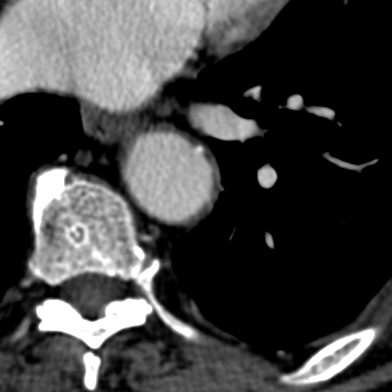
Transverse CT angiography image through the chest.
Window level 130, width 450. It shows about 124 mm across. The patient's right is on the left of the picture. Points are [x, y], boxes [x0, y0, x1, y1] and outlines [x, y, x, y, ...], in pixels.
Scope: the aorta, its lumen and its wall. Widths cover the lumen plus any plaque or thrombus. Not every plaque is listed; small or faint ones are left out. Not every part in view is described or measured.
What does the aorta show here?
Descending aorta [128, 134, 209, 217]: not aneurysmal, dissected or narrowed, about 27 mm across. Lumen: near 210 HU.